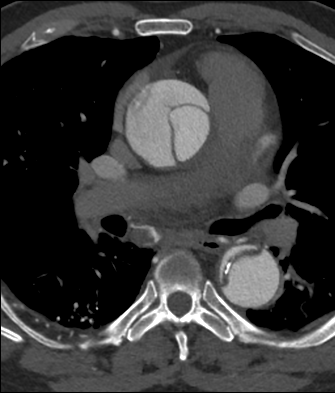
Transverse CT angiogram image through the chest.
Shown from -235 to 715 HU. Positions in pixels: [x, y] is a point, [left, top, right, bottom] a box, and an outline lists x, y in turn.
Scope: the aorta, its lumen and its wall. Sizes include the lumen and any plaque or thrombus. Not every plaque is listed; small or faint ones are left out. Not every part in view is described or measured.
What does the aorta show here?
Ascending aorta [126, 80, 209, 167]: dissection, with two lumens. True lumen: [191, 127], on the left side. False lumen: [148, 128], about 330 HU.
Descending thoracic aorta [219, 237, 283, 307]: dissection, with two lumens. True lumen: outline [238, 245, 253, 245, 256, 248, 245, 249, 239, 254, 235, 254, 232, 260, 230, 258, 227, 266, 223, 267, 225, 271, 220, 279, 219, 270, 223, 255, 232, 246], on the right anterior side. False lumen: [254, 282], about 380 HU. Non-calcified plaque or thrombus: outline [279, 269, 282, 273, 283, 287, 280, 294, 275, 294, 279, 285], on the left side, about 90 HU. Wall calcification: [228, 265], on the right side.
Stanford type A dissection, since it involves the ascending aorta.